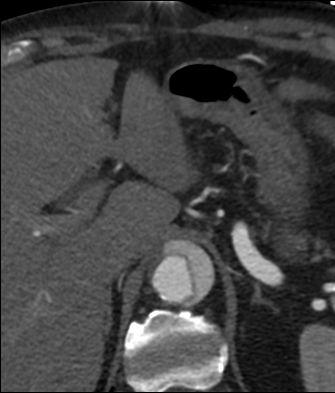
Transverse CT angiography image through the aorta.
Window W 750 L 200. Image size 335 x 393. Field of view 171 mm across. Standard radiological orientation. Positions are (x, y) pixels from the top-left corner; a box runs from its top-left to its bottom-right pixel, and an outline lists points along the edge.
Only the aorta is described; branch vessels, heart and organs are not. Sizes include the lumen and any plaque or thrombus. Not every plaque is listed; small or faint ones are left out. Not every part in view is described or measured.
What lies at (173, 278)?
True lumen of the aorta.
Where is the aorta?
(153, 241)-(213, 303).
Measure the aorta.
33 x 30 mm.
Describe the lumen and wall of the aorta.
True lumen: outline (170, 255) (177, 255) (185, 259) (186, 268) (191, 271) (189, 274) (194, 280) (190, 283) (193, 294) (181, 302) (175, 302) (170, 296) (153, 286) (153, 274) (159, 264), along the right posterior wall, about 330 HU. False lumen: outline (173, 241) (184, 241) (189, 245) (194, 245) (210, 261) (213, 272) (209, 275) (213, 277) (213, 280) (210, 287) (198, 300) (195, 299) (197, 296) (195, 280) (189, 258) (185, 253) (166, 249) (167, 246) (173, 244), along the left anterior wall, near 250 HU.
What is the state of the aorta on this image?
Dissected, with a true and a false lumen.